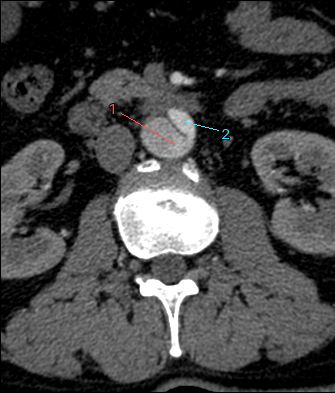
CT angiogram of the abdomen, axial slice.
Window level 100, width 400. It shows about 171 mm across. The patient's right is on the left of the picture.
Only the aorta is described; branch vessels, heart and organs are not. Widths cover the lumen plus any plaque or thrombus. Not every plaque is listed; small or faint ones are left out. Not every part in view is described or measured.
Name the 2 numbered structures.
1. False lumen of the abdominal aorta.
2. True lumen of the abdominal aorta.
Dissection of the abdominal aorta.